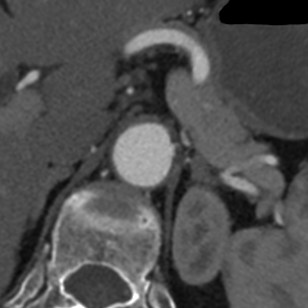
CT angiography of the aorta, axial slice.
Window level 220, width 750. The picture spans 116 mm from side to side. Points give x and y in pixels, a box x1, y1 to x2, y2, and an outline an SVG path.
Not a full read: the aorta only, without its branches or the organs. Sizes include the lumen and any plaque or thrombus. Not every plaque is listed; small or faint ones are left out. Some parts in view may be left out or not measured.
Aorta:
Aorta x1=111 y1=118 x2=183 y2=190: wider than usual, measuring 27 by 27 mm. Patent lumen: outline M141 125L161 127L172 146L167 172L152 185L129 181L118 170L114 159L118 140L129 129Z, near 340 HU. Non-calcified plaque or thrombus: outline M140 118H154L166 123L178 135L183 147V161L178 173L166 185L154 190H140L133 185L156 184L168 172L173 146L166 131L158 124L126 127L127 123Z, on the left side.
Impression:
Mild dilatation of the aorta. Atherosclerosis, with non-calcified plaque or thrombus.